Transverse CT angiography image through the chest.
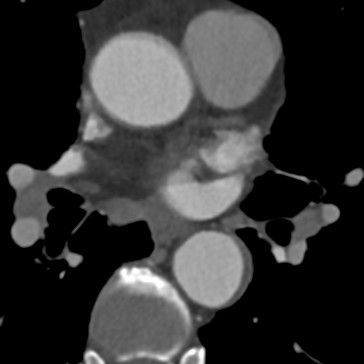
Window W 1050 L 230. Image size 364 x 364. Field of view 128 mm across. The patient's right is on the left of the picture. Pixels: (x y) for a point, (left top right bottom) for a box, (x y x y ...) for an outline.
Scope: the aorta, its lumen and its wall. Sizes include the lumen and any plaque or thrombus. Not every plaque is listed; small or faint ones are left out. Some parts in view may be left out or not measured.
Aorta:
Proximal ascending aorta outline (130 33 144 33 161 39 181 60 188 75 190 97 185 108 163 124 131 124 112 114 96 96 91 72 98 51 112 39): single lumen, without aneurysm or stenosis, diameter about 34 mm.
Descending aorta outline (199 233 221 233 247 256 243 289 218 306 209 306 191 298 174 273 176 252): not aneurysmal, dissected or narrowed, about 26 mm across.
Impression:
No aneurysm, dissection or stenosis here.